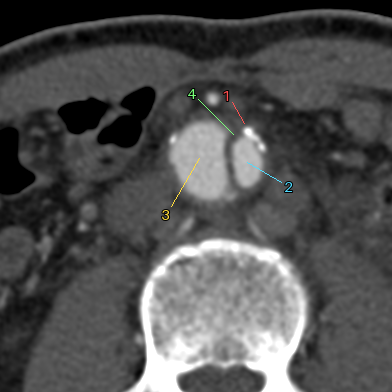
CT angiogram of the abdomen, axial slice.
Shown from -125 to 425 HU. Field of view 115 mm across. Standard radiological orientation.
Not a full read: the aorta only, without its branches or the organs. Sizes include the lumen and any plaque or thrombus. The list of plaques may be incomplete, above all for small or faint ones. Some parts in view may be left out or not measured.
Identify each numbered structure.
1. Wall calcification in the abdominal aorta.
2. True lumen of the abdominal aorta.
3. False lumen of the abdominal aorta.
4. Non-calcified plaque or thrombus in the abdominal aorta.
Dissection of the abdominal aorta. Calcified plaque.